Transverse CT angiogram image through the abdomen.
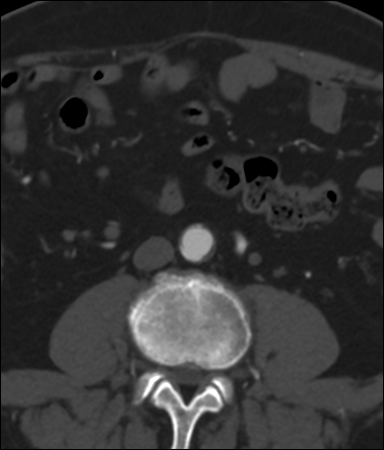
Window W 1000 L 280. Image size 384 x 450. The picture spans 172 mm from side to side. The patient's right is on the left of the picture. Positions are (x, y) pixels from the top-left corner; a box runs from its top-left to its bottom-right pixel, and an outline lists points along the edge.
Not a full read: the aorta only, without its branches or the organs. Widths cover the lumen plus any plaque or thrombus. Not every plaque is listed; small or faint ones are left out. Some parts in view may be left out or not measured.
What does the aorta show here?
Abdominal aorta outline (192, 225) (201, 225) (215, 242) (216, 251) (212, 257) (186, 258) (180, 251) (183, 237): no aneurysm, dissection or stenosis, about 16 mm across. Patent lumen: outline (189, 230) (205, 230) (210, 235) (209, 248) (199, 258) (189, 258) (183, 249) (183, 237), about 420 HU. Non-calcified plaque or thrombus: (211, 253), on the left posterior side, near 40 HU.